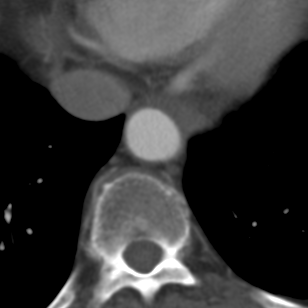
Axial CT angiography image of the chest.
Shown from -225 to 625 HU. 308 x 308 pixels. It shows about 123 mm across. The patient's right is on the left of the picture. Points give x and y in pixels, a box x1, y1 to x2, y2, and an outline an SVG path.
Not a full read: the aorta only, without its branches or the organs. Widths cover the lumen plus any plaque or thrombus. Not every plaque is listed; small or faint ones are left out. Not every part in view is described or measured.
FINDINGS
Descending aorta outline M144 108L160 110L177 127L180 145L170 157L144 159L127 144V122L134 113Z: not aneurysmal, dissected or narrowed, 23 x 20 mm.
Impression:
No aneurysm, dissection or stenosis here.